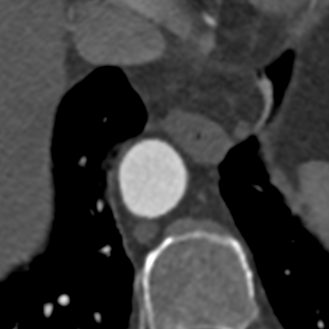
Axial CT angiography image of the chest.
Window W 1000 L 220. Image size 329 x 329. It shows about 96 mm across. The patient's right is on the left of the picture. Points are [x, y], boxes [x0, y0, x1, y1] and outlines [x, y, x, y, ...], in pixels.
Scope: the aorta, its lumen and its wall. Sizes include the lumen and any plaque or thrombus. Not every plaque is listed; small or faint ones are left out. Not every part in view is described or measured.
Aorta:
Descending aorta [121, 141, 184, 216]: not aneurysmal, dissected or narrowed, 22 x 19 mm.
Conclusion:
No aneurysm, dissection or stenosis here.